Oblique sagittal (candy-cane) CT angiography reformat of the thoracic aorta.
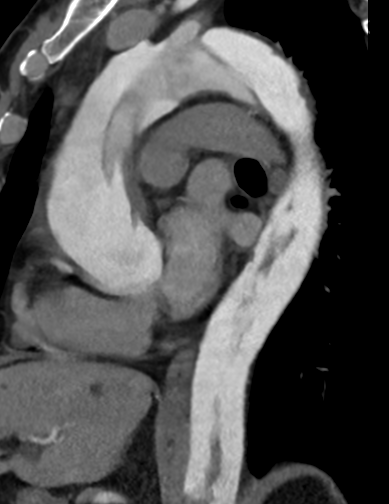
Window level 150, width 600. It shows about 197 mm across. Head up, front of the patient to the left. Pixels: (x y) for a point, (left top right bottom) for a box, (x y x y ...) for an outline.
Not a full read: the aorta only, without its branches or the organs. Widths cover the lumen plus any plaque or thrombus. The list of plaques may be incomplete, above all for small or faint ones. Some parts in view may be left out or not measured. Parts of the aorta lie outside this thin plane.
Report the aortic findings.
Aorta from the ascending part to the diaphragm (56 20 321 503): dissection, with two lumens, greatest width here about 37 mm. True lumen: (122 118); (203 71). False lumen: (83 151); (152 112); (234 342). Non-calcified wall material: outline (216 436 219 438 220 447 220 474 216 482 211 485 214 500 209 503 177 503 183 494 188 494 194 499 200 497 202 499 206 496 206 472 212 458 210 447); (258 106); outline (271 247 274 248 274 258 267 268 260 270 267 251).
The ascending aorta is involved: Stanford type A.